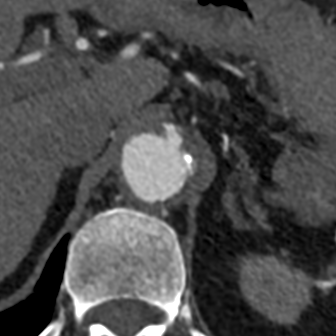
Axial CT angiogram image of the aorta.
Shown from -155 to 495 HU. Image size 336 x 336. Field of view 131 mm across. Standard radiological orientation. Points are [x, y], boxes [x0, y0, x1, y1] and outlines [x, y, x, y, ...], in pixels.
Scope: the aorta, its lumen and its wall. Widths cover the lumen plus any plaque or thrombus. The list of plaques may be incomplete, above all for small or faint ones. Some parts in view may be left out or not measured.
Findings:
Aorta [120, 124, 198, 200]: mildly dilated, measuring 32 by 29 mm. Patent lumen: outline [167, 129, 173, 129, 181, 138, 177, 150, 186, 171, 183, 184, 165, 199, 144, 200, 132, 190, 124, 175, 124, 150, 136, 136, 142, 134, 153, 134, 165, 140], about 300 HU. Non-calcified wall material: [161, 133], on the anterior side; [187, 144], on the left anterior side. Wall calcification: [188, 158], on the left side.
Conclusion:
Mild dilatation of the aorta. Calcified plaque and non-calcified plaque or thrombus.